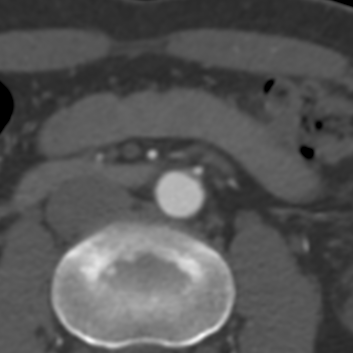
Axial CT angiogram image of the abdomen.
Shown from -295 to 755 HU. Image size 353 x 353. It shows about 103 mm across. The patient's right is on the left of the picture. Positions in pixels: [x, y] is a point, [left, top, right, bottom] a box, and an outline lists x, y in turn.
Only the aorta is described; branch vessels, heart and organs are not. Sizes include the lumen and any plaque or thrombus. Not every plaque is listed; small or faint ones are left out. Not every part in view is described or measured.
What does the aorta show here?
Abdominal aorta: [158, 173, 203, 215]
- finding: normal
- size: 14 x 12 mm